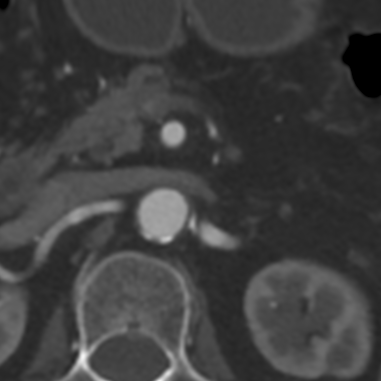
Transverse CT angiogram image through the abdomen.
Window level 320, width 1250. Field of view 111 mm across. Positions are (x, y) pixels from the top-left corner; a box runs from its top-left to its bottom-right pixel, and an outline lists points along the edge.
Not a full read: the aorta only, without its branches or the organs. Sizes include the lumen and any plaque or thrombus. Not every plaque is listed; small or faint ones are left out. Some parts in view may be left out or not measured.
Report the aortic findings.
Abdominal aorta (137, 189)-(187, 243): not aneurysmal, dissected or narrowed, measuring 17 by 14 mm. Wall calcification: (167, 238), along the posterior wall.